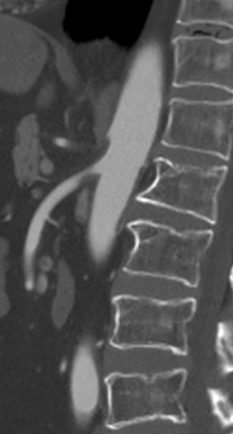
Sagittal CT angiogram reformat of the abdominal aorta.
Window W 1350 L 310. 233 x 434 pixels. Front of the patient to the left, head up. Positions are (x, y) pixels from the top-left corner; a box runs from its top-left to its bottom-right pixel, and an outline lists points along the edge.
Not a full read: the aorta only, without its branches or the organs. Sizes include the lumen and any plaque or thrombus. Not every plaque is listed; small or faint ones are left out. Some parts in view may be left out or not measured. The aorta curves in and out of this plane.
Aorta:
Aorta from the diaphragm to the abdominal part outline (148, 50) (154, 50) (159, 70) (160, 105) (154, 132) (138, 167) (144, 169) (143, 174) (132, 181) (115, 220) (113, 234) (102, 249) (97, 249) (92, 242) (91, 227) (97, 189) (103, 177) (98, 163) (110, 150) (112, 139) (109, 133) (135, 64): not aneurysmal, dissected or narrowed. Non-calcified wall material: (140, 173).
Abdominal aorta outline (80, 354) (87, 354) (96, 375) (96, 402) (90, 411) (78, 411) (74, 404) (72, 378): single lumen, without aneurysm or stenosis.
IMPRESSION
No aneurysm, dissection or stenosis here. Non-calcified plaque or thrombus.